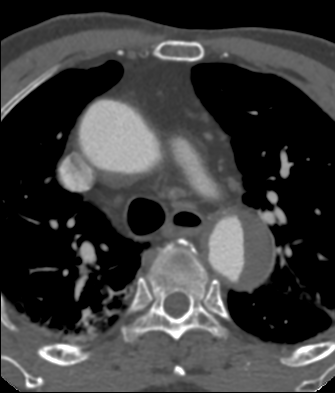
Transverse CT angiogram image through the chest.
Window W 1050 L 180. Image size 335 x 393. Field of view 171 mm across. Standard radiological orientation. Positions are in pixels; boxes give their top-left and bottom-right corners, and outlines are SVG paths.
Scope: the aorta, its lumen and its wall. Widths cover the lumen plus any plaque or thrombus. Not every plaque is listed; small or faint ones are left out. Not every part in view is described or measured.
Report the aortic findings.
Ascending aorta x1=80 y1=101 x2=160 y2=185: slightly wide (borderline), with no dissection or stenosis, short axis about 35 mm (oblique cut). Non-calcified wall material: outline M151 166L153 168L150 172L138 182L130 185L112 184L98 173L99 169L111 172L138 173L144 172Z, along the posterior wall, about 50 HU.
Descending aorta x1=200 y1=207 x2=274 y2=289: non-enhancing thickening of the wall that narrows the lumen, about 37 mm wide, cut at a slant. Contrast-filled lumen: (x=227, y=248), on the right side, taking 40% of the vessel's area, near 400 HU. Wall thickening: (x=259, y=252), around most of the circumference, near 50 HU.